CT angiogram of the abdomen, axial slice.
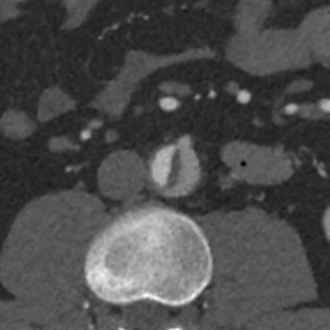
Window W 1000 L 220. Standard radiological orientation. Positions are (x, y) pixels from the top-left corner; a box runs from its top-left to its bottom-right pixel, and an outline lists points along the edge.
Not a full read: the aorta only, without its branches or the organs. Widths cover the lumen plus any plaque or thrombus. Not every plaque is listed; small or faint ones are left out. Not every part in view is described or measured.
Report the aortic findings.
[{"segment": "abdominal aorta", "location": "outline (178, 143) (186, 143) (193, 152) (198, 162) (198, 178) (183, 195) (165, 195) (150, 177) (150, 164) (163, 147)", "finding": "dissection, with two lumens", "true lumen": "(160, 168), on the right side, about 400 HU", "false lumen": "(189, 165), on the left side, about 230 HU"}]